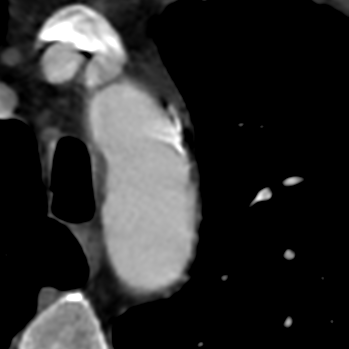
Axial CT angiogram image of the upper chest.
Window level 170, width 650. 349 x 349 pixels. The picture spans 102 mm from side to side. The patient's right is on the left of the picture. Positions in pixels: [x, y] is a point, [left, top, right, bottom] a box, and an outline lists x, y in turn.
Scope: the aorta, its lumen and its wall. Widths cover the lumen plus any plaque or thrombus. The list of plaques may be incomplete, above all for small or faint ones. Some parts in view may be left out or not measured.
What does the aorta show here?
[{"segment": "aortic arch", "location": "[90, 86, 190, 287]", "finding": "not aneurysmal, dissected or narrowed", "size": "cut lengthwise, about 25 mm wide", "patent lumen": "near 290 HU", "calcified plaque": "[178, 146]"}]